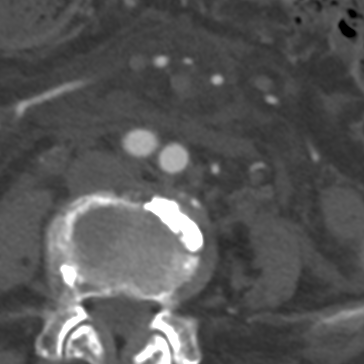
Axial CT angiography image of the lower abdomen.
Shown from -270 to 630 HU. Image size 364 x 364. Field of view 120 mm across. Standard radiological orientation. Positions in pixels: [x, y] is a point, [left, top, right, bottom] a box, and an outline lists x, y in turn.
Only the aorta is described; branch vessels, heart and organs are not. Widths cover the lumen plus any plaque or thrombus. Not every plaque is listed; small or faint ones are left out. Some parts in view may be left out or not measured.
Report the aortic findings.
Left iliac artery: [172, 158]
- finding: no dissection or stenosis seen